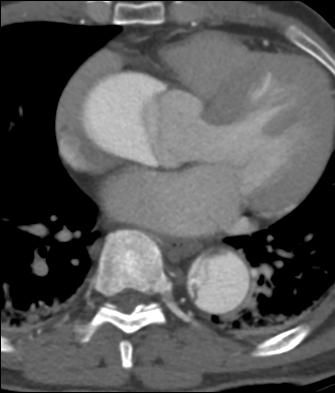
Axial CT angiography image of the chest.
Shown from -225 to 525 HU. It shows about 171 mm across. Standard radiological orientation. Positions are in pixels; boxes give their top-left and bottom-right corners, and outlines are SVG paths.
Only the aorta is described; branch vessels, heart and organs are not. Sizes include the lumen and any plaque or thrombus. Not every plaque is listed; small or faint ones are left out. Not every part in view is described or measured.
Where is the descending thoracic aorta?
Outline M217 249H228L239 254L248 269V287L244 298L235 307L223 312H211L199 307L189 291V274L193 264L199 258Z.
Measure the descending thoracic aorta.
Measuring 34 by 30 mm.
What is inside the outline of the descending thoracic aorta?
True lumen: (x=192, y=274), on the right side, near 280 HU. False lumen: (x=223, y=282), near 320 HU.
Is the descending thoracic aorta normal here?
Dissected, with a true and a false lumen.